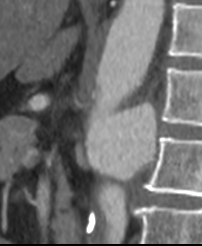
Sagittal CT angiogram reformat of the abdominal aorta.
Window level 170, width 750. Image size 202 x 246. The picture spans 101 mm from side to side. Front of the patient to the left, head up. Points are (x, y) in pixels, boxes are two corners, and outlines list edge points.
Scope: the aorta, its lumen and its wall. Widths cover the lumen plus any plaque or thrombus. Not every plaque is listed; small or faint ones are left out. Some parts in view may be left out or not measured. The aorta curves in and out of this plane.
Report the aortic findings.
Descending aorta (110, 0)-(163, 35): not aneurysmal, dissected or narrowed, only partly in this plane.
Aorta from the diaphragm to the abdominal part (78, 33)-(161, 243): aneurysm, only partly in this plane. Patent lumen: outline (110, 33) (155, 37) (140, 84) (113, 109) (122, 113) (149, 103) (153, 110) (152, 159) (127, 180) (93, 167) (90, 161) (97, 161) (98, 156) (87, 151) (89, 128) (98, 125) (91, 119). Non-calcified wall material: (103, 232); (133, 185); (138, 96). Calcified plaque: (90, 227).